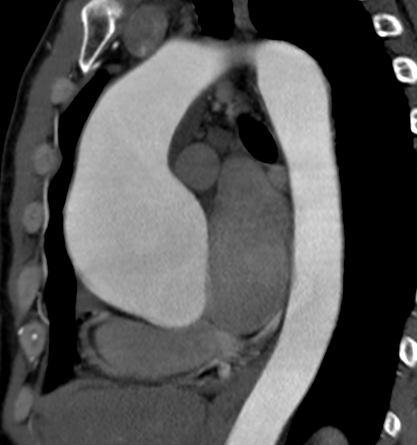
CT angiography, oblique sagittal view along the aortic arch.
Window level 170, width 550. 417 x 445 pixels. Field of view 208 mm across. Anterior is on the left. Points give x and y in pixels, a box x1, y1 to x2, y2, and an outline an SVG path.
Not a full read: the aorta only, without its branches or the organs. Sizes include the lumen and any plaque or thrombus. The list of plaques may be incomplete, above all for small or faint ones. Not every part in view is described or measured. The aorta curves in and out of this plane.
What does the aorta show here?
Ascending aorta x1=64 y1=47 x2=208 y2=274: aneurysmal, up to about 60 mm wide on this picture.
Aortic arch outline M178 37L189 42H200L203 45L214 42L228 50L232 48V60H229V65L192 100L184 114L161 46Z: no dissection or stenosis seen; the true width is hard to judge on this cut, only partly in this plane.
Aorta from the arch to the diaphragm outline M268 40L287 42L306 52L330 87V114L335 128L332 148L343 245L341 293L335 323L320 363L275 444H224L273 353L284 325L292 283L294 221L289 168L259 91L256 67L243 55V50L245 54L249 47Z: wider than usual in the descending part, greatest width here about 33 mm.